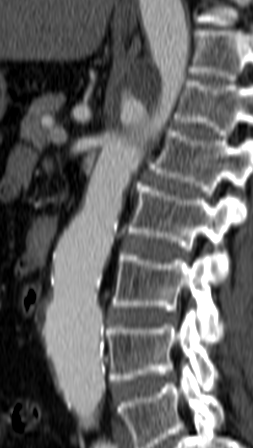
CT angiography of the abdomen, sagittal view.
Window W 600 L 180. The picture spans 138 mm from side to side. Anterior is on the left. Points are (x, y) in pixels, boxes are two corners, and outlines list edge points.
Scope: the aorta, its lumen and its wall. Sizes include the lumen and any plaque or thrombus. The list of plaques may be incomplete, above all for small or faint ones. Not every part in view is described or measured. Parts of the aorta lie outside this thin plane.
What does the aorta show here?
Descending thoracic aorta (139, 0)-(187, 58): not aneurysmal, dissected or narrowed, greatest width here about 22 mm.
Aorta from the diaphragm to the abdominal part outline (154, 58) (186, 58) (183, 81) (156, 147) (137, 166) (121, 193) (117, 229) (96, 297) (103, 320) (105, 366) (52, 359) (35, 319) (49, 303) (46, 296) (54, 249) (83, 208) (96, 157) (102, 151) (101, 134) (110, 116) (106, 111) (114, 103) (118, 86) (138, 61): part of a dissection that this cut does not show well, greatest width here about 34 mm. True lumen: (74, 314). False lumen: outline (124, 95) (127, 97) (132, 95) (144, 106) (144, 123) (141, 121) (139, 124) (130, 126) (123, 123) (121, 113), about 250 HU. Non-calcified plaque or thrombus: outline (39, 312) (45, 313) (41, 330) (37, 327) (35, 320); outline (140, 61) (154, 61) (159, 70) (159, 101) (151, 120) (147, 121) (145, 106) (132, 94) (124, 92) (120, 119) (126, 127) (141, 125) (142, 128) (136, 137) (132, 133) (118, 135) (107, 128) (110, 116) (107, 111) (114, 103) (117, 88) (127, 75) (127, 70) (135, 68); outline (156, 134) (160, 136) (156, 147) (143, 159) (143, 142) (147, 136) (154, 138). Calcified plaque: (53, 281); (98, 282); (101, 346); (115, 226).
Abdominal aorta (52, 360)-(106, 403): no dissection or stenosis seen; the true width is hard to judge on this cut, cut off-center by this plane.